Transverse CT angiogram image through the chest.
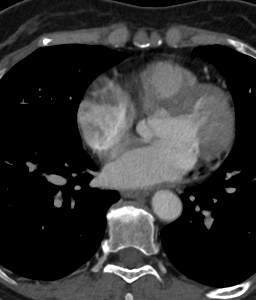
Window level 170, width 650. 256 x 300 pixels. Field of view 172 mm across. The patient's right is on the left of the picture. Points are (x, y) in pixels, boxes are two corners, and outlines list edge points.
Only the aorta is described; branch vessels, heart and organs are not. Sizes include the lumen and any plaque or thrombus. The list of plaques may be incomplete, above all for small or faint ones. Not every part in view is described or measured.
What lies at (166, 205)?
Patent lumen of the descending thoracic aorta.
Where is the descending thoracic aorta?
Outline (158, 191) (168, 191) (178, 199) (180, 210) (173, 218) (162, 218) (154, 211) (153, 198).
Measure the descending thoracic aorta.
21 x 18 mm.
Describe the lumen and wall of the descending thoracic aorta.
Patent lumen: near 250 HU.
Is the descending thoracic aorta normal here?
No aneurysm, dissection or stenosis.